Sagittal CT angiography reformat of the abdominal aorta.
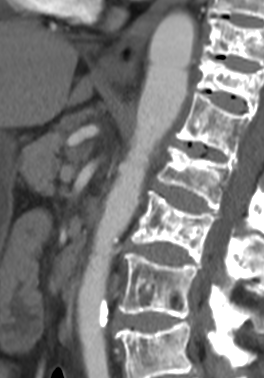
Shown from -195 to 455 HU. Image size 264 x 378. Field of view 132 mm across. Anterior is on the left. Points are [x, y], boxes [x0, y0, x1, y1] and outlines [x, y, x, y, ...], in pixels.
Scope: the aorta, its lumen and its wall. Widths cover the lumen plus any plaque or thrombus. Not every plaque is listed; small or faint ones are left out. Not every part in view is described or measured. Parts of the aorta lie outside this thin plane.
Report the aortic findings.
Aorta from the descending thoracic part to the abdominal part outline [175, 13, 193, 24, 186, 95, 150, 151, 138, 215, 130, 216, 116, 242, 103, 336, 106, 360, 84, 360, 77, 307, 93, 217, 101, 213, 135, 139, 152, 37]: not aneurysmal, dissected or narrowed, greatest width here about 21 mm. Non-calcified wall material: [91, 245]; [96, 219]; [108, 287]. Calcified plaque: [104, 312].